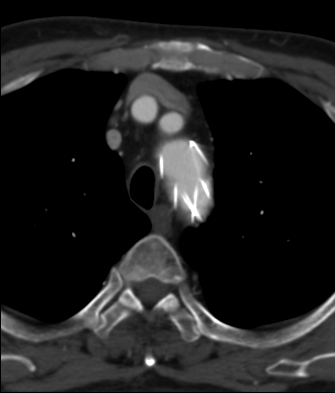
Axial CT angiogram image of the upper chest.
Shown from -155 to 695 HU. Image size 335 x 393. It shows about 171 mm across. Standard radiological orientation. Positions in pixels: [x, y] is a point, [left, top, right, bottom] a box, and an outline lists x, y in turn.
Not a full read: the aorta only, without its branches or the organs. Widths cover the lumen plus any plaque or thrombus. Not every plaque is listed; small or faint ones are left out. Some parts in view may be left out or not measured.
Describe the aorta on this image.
Aortic arch [161, 140, 205, 197]: single lumen, without aneurysm or stenosis, short axis about 21 mm (oblique cut). Lumen: near 390 HU. Very bright spots ring the wall: stent struts or dense calcium.